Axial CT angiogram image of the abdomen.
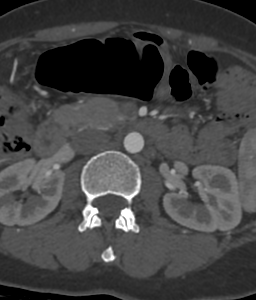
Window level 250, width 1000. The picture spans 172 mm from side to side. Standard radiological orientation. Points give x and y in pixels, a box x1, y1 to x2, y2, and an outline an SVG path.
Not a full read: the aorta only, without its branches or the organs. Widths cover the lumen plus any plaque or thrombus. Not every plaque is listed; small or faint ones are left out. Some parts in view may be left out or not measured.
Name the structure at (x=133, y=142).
Patent lumen of the abdominal aorta.
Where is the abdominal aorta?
x1=125 y1=133 x2=142 y2=151.
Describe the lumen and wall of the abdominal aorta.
Patent lumen: about 380 HU.
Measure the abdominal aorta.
Measuring 13 by 12 mm.
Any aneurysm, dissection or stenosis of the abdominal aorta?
No aneurysm, dissection or stenosis.